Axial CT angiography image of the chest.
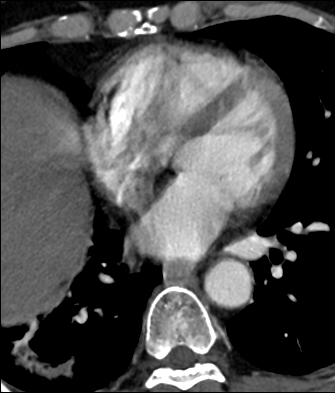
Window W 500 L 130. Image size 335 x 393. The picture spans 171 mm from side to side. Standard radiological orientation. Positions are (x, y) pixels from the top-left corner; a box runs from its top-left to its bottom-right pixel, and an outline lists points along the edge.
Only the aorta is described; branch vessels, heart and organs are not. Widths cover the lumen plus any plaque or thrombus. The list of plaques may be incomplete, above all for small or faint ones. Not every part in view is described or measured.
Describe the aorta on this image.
Descending thoracic aorta outline (223, 261) (240, 263) (249, 275) (248, 298) (236, 306) (218, 303) (210, 297) (206, 290) (207, 276): no aneurysm, dissection or stenosis, about 23 mm across. Contrast-filled lumen: near 260 HU.